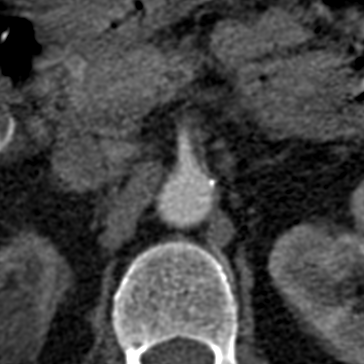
Transverse CT angiography image through the abdomen.
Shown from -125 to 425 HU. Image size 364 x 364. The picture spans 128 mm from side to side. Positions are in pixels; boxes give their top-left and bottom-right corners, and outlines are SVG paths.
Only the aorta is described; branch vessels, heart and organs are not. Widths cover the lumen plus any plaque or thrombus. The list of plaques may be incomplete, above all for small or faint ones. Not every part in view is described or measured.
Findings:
Abdominal aorta x1=159 y1=165 x2=211 y2=225: single lumen, without aneurysm or stenosis, 22 x 18 mm. Contrast-filled lumen: about 220 HU. Wall calcification: (x=211, y=182), along the left anterior wall.
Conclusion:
No aneurysm, dissection or stenosis here. Aortic wall calcification.